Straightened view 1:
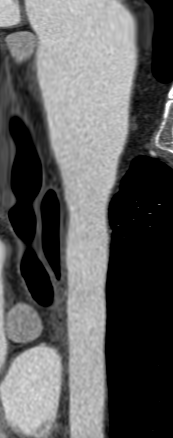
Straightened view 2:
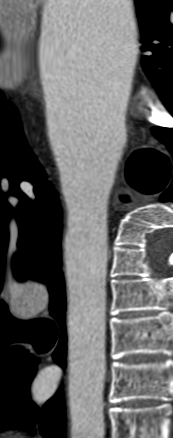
Straightened (curved planar) CT angiogram reformats of the aorta in two planes at right angles.
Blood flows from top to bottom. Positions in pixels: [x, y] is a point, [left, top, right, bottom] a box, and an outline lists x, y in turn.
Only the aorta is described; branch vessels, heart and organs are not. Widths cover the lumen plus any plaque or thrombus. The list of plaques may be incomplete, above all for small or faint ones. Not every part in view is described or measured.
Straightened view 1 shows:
Aorta from the ascending part to the arch [28, 0, 136, 213]: aneurysm.
Aorta from the arch to the descending thoracic part [65, 197, 108, 437]: not aneurysmal, dissected or narrowed.
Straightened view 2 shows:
Aorta from the ascending part to the arch [38, 0, 139, 203]: aneurysm.
Aorta from the arch to the descending thoracic part [63, 195, 107, 437]: single lumen, without aneurysm or stenosis.
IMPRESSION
Aneurysm of the ascending aorta and aortic arch.